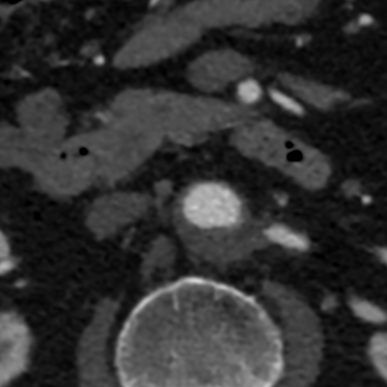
Axial CT angiogram image of the abdomen.
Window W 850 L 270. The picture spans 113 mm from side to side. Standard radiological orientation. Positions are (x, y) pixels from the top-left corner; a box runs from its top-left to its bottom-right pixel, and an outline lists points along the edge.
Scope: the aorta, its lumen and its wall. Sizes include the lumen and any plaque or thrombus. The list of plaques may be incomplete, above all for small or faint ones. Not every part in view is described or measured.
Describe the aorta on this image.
Abdominal aorta (176, 183)-(262, 258): non-enhancing wall thickening beside a narrowed lumen, measuring 26 by 22 mm. Lumen: outline (199, 183) (218, 183) (239, 200) (236, 224) (207, 227) (187, 219) (183, 200), on the anterior side, taking 40% of the vessel's area. Wall thickening: (223, 241), along the posterior wall.